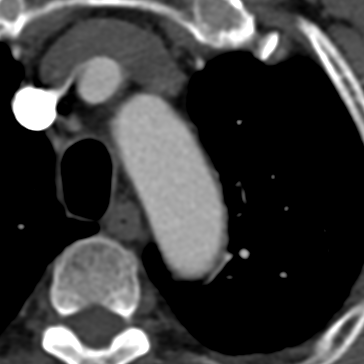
Transverse CT angiogram image through the upper chest.
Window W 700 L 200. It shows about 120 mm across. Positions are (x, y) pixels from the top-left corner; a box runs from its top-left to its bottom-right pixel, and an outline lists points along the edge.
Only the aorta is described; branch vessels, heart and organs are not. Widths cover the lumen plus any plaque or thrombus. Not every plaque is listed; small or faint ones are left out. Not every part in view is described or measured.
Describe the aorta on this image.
Aortic arch (115, 95)-(221, 273): single lumen, without aneurysm or stenosis, cut lengthwise, about 24 mm wide. Contrast-filled lumen: near 310 HU.